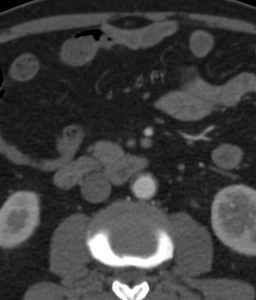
CT angiography of the abdomen, axial slice.
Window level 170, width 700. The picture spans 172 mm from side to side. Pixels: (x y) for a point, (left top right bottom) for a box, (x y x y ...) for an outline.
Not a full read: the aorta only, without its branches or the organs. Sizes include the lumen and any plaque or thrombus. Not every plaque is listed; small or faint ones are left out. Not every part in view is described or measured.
Aorta:
Abdominal aorta (129 172 158 198): not aneurysmal, dissected or narrowed, about 19 mm across. Contrast-filled lumen: outline (141 175 149 175 154 181 155 189 153 194 147 198 138 197 133 190 135 181), about 250 HU. Non-calcified plaque or thrombus: outline (139 172 144 173 134 181 131 190 129 186 130 179 134 174), along the right anterior wall, near 40 HU.
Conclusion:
No aneurysm, dissection or stenosis here. Atherosclerosis, with non-calcified plaque or thrombus.